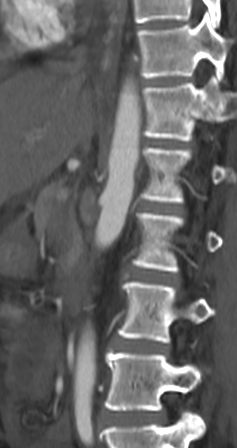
Sagittal CT angiogram reformat of the abdominal aorta.
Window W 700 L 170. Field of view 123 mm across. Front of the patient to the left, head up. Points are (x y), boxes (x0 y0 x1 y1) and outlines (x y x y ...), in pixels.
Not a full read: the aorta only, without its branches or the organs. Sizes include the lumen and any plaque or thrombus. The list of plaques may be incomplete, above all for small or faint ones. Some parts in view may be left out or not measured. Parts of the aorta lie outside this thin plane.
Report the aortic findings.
Aorta from the diaphragm to the abdominal part: outline (127 84 132 84 134 88 138 108 138 154 133 170 133 187 119 232 108 244 101 244 98 239 98 222 103 207 102 194 110 178 109 157 113 146 120 98 124 86)
- finding: not aneurysmal, dissected or narrowed
- size: cut off-center by this plane
Abdominal aorta: (76 340 93 416)
- finding: no aneurysm, dissection or stenosis
- size: only partly in this plane